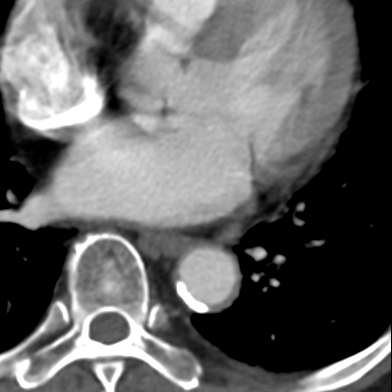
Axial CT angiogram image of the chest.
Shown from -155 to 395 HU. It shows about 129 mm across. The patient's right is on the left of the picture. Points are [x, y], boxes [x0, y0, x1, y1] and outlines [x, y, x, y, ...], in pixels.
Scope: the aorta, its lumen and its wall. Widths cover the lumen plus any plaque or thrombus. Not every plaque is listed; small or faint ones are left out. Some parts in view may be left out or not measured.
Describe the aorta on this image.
Descending aorta outline [197, 244, 223, 248, 240, 271, 236, 298, 214, 314, 186, 310, 170, 288, 174, 261]: not aneurysmal, dissected or narrowed, measuring 24 by 23 mm. Patent lumen: [209, 276]. Non-calcified wall material: outline [183, 252, 187, 257, 179, 269, 181, 279, 171, 282, 172, 265], on the right anterior side; outline [235, 279, 240, 280, 236, 298, 224, 310, 212, 313, 211, 304, 227, 296], along the left posterior wall. Calcified plaque: [201, 308], along the right posterior wall.